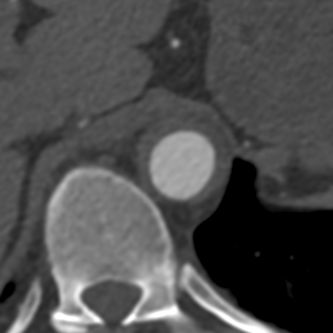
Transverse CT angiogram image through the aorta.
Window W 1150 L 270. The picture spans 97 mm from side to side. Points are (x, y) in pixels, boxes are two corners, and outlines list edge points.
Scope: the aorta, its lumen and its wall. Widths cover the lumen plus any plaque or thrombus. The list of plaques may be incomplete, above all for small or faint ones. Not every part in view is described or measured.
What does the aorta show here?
Aorta (139, 112)-(227, 201): non-enhancing wall thickening beside the lumen, diameter about 26 mm. Lumen: outline (179, 130) (199, 133) (213, 147) (213, 171) (204, 187) (188, 198) (162, 194) (152, 184) (150, 175) (152, 150) (162, 137), 55% of the cross-section, about 430 HU. Wall thickening: (176, 122), along the anterior wall.